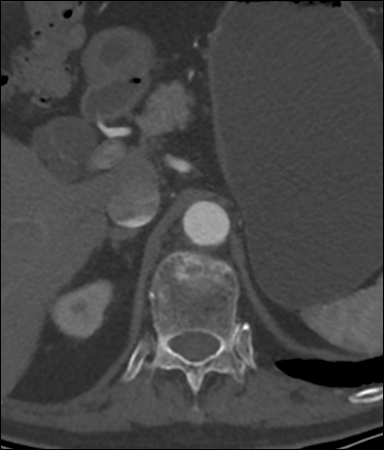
Axial CT angiography image of the aorta.
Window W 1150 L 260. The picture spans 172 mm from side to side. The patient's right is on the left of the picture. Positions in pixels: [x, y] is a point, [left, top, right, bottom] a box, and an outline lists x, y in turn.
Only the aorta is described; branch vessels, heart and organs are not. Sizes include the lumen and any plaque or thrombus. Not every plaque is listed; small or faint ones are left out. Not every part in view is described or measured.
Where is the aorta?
[185, 203, 227, 242].
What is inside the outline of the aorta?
Lumen: about 400 HU.
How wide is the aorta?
20 x 18 mm.
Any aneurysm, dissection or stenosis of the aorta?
Single lumen, without aneurysm or stenosis.